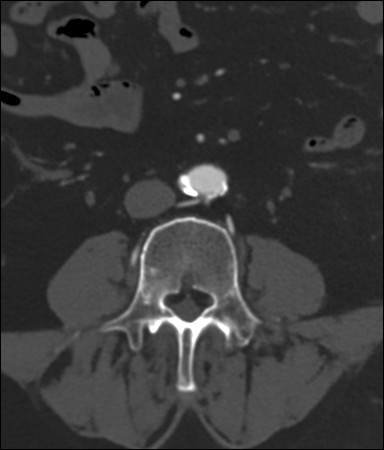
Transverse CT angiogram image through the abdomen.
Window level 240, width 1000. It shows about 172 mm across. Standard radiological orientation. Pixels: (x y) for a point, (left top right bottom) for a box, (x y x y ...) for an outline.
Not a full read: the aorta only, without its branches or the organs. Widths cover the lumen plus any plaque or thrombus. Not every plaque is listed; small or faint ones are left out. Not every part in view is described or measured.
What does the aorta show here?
Abdominal aorta (180 165 227 198): no aneurysm, dissection or stenosis, short axis about 15 mm (oblique cut). Patent lumen: outline (200 165 212 165 225 174 225 179 219 182 221 190 217 189 214 195 210 194 208 198 198 194 189 174 192 168), about 450 HU. Wall calcification: (189 191), along the right wall; (224 187), on the left side.